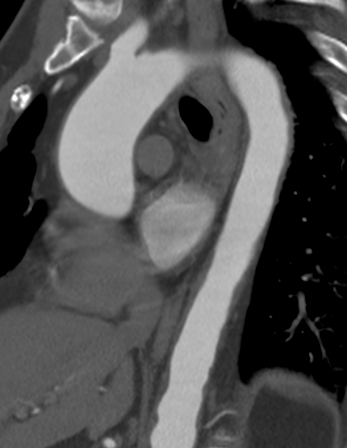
CT angiography, oblique sagittal view along the aortic arch.
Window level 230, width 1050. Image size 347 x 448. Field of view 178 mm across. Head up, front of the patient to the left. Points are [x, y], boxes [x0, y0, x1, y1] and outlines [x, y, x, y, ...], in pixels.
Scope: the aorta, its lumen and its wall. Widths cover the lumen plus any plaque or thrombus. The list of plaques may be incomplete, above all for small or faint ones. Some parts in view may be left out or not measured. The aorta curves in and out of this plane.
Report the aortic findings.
Aorta from the ascending part to the arch: outline [130, 43, 138, 44, 133, 51, 135, 56, 176, 53, 186, 66, 136, 134, 132, 148, 135, 183, 130, 208, 122, 215, 105, 215, 77, 201, 72, 192, 65, 189, 56, 161, 59, 143, 77, 102, 110, 61, 112, 49]
- finding: slightly wide in the ascending part (borderline), with no dissection or stenosis
- size: up to about 38 mm wide on this picture
Descending thoracic aorta: outline [239, 56, 260, 63, 275, 82, 286, 121, 282, 163, 268, 217, 220, 328, 202, 386, 192, 447, 152, 447, 151, 433, 169, 385, 173, 351, 211, 267, 251, 144, 248, 111, 232, 76, 232, 58, 233, 64]
- finding: not aneurysmal, dissected or narrowed
- size: cut off-center by this plane